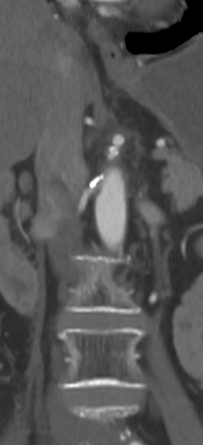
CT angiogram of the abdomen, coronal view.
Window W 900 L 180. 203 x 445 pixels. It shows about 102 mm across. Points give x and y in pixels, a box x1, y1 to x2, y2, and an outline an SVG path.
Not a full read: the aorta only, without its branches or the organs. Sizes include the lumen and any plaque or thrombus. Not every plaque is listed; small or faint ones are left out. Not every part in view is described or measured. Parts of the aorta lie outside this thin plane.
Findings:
Abdominal aorta outline M109 173H117L123 188V230L115 245H110L103 237L96 215L98 197L102 192L100 176H108Z: single lumen, without aneurysm or stenosis, up to about 14 mm wide on this picture. Calcified plaque: (x=101, y=177).
Conclusion:
No aneurysm, dissection or stenosis here. Atherosclerosis, with calcified plaque.